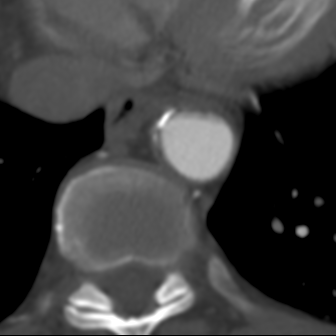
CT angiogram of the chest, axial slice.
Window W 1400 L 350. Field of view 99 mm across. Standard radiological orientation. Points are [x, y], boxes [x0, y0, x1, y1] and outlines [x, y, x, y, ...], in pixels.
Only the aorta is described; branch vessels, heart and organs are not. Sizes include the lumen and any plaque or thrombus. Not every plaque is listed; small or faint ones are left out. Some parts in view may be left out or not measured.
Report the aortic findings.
Descending thoracic aorta [148, 98, 236, 181]: not aneurysmal, dissected or narrowed, diameter about 25 mm. Contrast-filled lumen: outline [173, 111, 211, 113, 229, 126, 233, 135, 231, 155, 210, 179, 188, 179, 166, 160, 158, 127], about 620 HU. Non-calcified wall material: [202, 105], on the left anterior side, about 70 HU. Wall calcification: [165, 117], along the right anterior wall.